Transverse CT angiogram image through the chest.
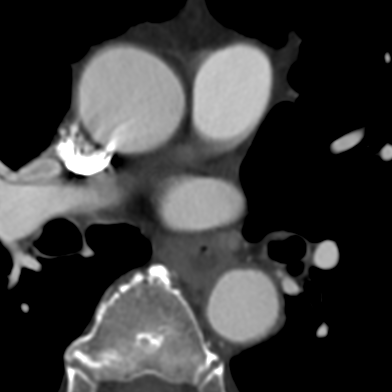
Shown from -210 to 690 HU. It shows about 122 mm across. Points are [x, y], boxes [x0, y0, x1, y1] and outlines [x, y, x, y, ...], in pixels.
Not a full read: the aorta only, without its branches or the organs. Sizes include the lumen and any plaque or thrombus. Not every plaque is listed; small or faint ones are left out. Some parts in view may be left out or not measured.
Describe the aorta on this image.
Proximal ascending aorta: [81, 50, 181, 148]
- finding: no aneurysm, dissection or stenosis
- size: about 31 mm across
- lumen: near 380 HU
Descending thoracic aorta: [210, 272, 276, 338]
- finding: not aneurysmal, dissected or narrowed
- size: measuring 22 by 20 mm
- lumen: near 390 HU